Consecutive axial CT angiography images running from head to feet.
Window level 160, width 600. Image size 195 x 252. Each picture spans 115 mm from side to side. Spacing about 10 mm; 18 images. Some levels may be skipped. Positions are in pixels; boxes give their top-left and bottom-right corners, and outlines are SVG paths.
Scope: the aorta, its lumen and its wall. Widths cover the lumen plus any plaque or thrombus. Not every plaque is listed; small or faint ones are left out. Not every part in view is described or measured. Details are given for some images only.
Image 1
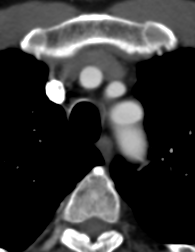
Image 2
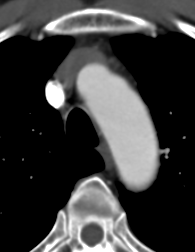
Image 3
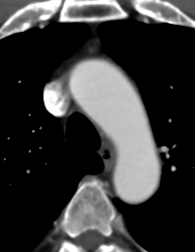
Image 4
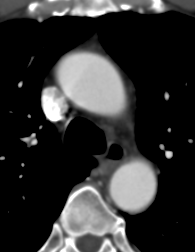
Image 4. Ascending aorta outline M78 53L97 55L112 65L120 79L123 90V106L118 113L90 111L75 104L70 98L63 95V90L58 81V68L65 57Z: single lumen, without aneurysm or stenosis, about 31 mm wide, cut at a slant. Descending aorta outline M131 162L146 164L153 172L155 181L154 193L151 199L138 210L124 209L117 205L111 196V180L114 173L122 165Z: not aneurysmal, dissected or narrowed, measuring 30 by 26 mm.
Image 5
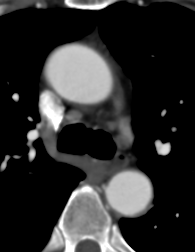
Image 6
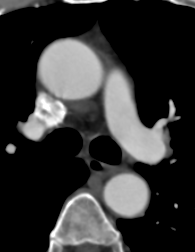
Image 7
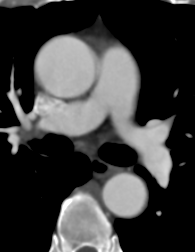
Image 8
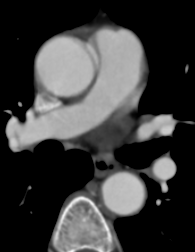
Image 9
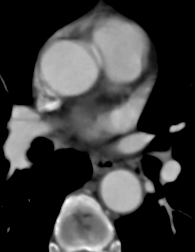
Image 6. Ascending aorta outline M61 40L81 42L98 59L102 69V78L97 88L89 95L79 98H63L57 96L42 81L39 74L40 60L49 46Z: slightly wide (borderline), with no dissection or stenosis, diameter about 36 mm. Descending aorta outline M121 174L134 175L143 181L146 187V202L143 208L133 215L116 212L105 201V187L113 178Z: not aneurysmal, dissected or narrowed, diameter about 25 mm.
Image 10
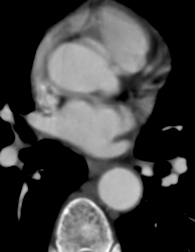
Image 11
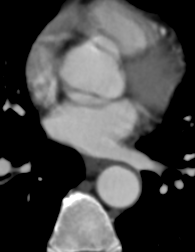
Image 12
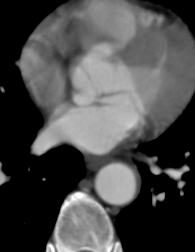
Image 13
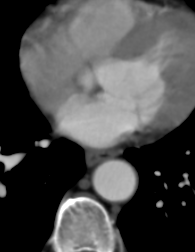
Image 10. Descending aorta outline M114 169L129 171L139 182L140 192L136 202L125 209H115L100 197V180L106 172Z: single lumen, without aneurysm or stenosis, 25 x 24 mm.
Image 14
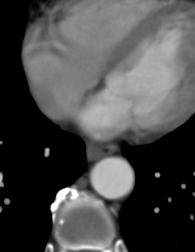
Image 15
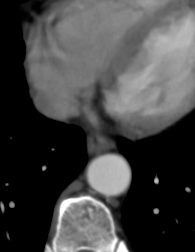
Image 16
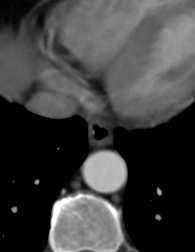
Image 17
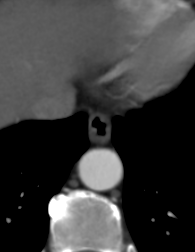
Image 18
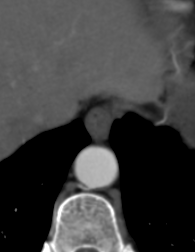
Image 17. Descending aorta outline M93 150H109L120 162V178L111 187L103 189L91 188L80 176V162L83 156Z: no aneurysm, dissection or stenosis, about 24 mm across.
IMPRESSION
Borderline calibre of the ascending aorta, seen from images 6 to 8. No dissection or stenosis on these images. Atherosclerosis, with non-calcified plaque or thrombus.